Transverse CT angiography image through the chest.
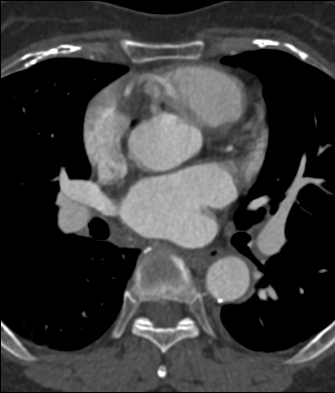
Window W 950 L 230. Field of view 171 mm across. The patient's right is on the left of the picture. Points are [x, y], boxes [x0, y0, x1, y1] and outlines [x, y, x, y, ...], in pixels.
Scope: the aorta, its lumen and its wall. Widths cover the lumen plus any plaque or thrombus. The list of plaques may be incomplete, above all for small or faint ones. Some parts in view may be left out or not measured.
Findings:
Proximal ascending aorta [128, 113, 201, 171]: single lumen, without aneurysm or stenosis, about 28 mm wide, cut at a slant.
Descending aorta [207, 257, 248, 302]: single lumen, without aneurysm or stenosis, measuring 24 by 22 mm. Lumen: about 360 HU. Calcified plaque: [220, 300], on the posterior side.
IMPRESSION
No aneurysm, dissection or stenosis here. Atherosclerosis, with aortic wall calcification.